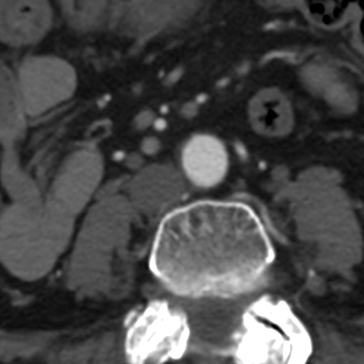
CT angiogram of the abdomen, axial slice.
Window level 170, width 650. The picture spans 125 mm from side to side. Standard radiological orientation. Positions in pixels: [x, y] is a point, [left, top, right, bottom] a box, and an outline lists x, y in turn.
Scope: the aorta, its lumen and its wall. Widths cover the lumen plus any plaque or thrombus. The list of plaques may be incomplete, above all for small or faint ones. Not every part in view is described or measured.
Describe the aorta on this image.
Abdominal aorta: [184, 136, 224, 182]
- finding: not aneurysmal, dissected or narrowed
- size: 16 x 14 mm